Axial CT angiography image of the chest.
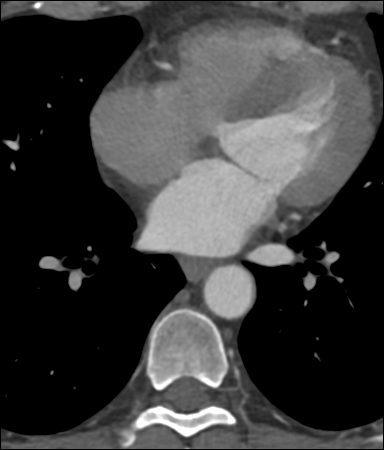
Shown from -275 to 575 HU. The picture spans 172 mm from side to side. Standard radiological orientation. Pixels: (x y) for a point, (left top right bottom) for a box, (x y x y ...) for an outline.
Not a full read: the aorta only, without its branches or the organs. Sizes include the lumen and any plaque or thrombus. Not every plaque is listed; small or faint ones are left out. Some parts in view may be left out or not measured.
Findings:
Descending thoracic aorta (206 267 251 315): single lumen, without aneurysm or stenosis, measuring 23 by 20 mm.
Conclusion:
No aneurysm, dissection or stenosis here.